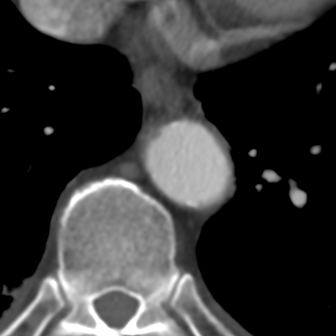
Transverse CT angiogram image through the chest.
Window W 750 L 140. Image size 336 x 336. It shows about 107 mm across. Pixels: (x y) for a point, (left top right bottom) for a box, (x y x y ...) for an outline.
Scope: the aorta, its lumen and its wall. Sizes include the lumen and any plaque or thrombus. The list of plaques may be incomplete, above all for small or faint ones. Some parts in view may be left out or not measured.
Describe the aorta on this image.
Descending thoracic aorta (148 121 229 206): not aneurysmal, dissected or narrowed, about 24 mm wide, cut at a slant.